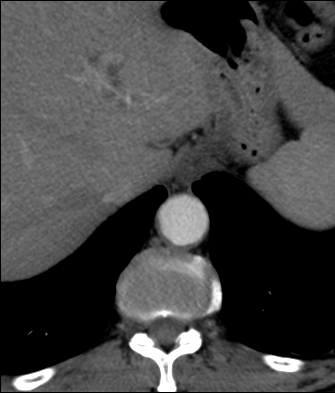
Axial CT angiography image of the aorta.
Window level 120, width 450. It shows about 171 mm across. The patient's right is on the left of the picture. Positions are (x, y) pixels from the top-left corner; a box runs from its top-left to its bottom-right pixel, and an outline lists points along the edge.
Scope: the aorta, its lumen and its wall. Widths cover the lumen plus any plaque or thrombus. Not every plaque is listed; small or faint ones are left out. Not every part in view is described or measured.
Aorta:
Aorta (157, 195)-(206, 248): single lumen, without aneurysm or stenosis, diameter about 27 mm.
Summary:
No aneurysm, dissection or stenosis here.